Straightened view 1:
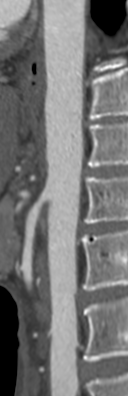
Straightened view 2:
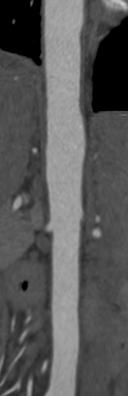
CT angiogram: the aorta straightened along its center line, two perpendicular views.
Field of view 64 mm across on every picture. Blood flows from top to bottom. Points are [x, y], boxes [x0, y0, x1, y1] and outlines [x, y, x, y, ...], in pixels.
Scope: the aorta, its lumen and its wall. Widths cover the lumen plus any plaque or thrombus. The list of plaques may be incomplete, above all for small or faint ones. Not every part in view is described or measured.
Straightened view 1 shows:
Aorta from the descending thoracic part to the abdominal part [43, 0, 84, 395]: no aneurysm, dissection or stenosis, up to about 20 mm wide on this picture.
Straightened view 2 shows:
Aorta from the descending thoracic part to the abdominal part [44, 0, 85, 395]: not aneurysmal, dissected or narrowed, up to about 20 mm wide on this picture. Non-calcified plaque or thrombus: [82, 40].
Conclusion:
No aneurysm, dissection or stenosis here. Atherosclerosis, with non-calcified plaque or thrombus.